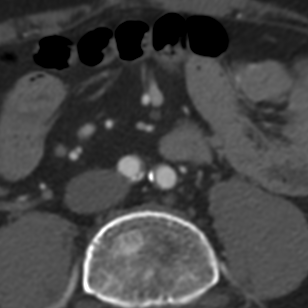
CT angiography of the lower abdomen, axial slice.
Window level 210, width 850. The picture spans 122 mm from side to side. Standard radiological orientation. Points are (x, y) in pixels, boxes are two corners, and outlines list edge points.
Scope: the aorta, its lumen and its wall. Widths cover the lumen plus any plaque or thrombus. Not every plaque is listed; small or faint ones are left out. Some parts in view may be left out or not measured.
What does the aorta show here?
Right iliac artery (120, 156)-(141, 181): single lumen, without aneurysm or stenosis, short axis about 8 mm (oblique cut). Contrast-filled lumen: near 340 HU.
Left iliac artery (149, 166)-(175, 187): not aneurysmal, dissected or narrowed, short axis about 8 mm (oblique cut). Contrast-filled lumen: about 340 HU. Calcified plaque: (151, 176), on the right side.